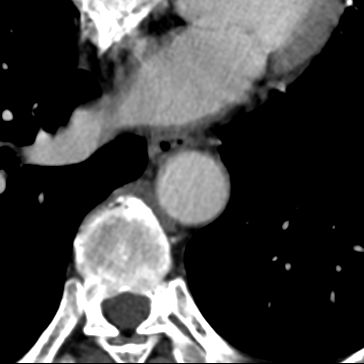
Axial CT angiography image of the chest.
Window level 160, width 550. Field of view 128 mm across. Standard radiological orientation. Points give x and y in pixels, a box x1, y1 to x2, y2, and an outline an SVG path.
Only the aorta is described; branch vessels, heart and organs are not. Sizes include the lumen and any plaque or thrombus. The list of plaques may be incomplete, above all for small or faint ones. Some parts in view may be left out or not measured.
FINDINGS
Descending aorta outline M184 152L215 156L229 177V191L219 216L203 226H187L171 216L159 202V177L167 164Z: no aneurysm, dissection or stenosis, measuring 26 by 25 mm.
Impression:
No aneurysm, dissection or stenosis here.